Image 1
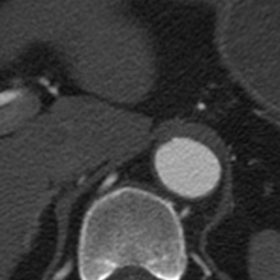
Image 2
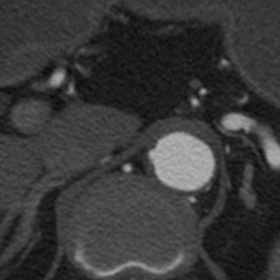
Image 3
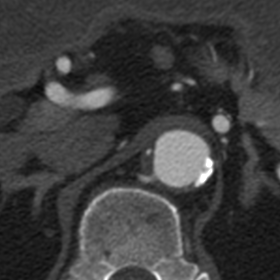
Consecutive axial CT angiogram images running from head to feet.
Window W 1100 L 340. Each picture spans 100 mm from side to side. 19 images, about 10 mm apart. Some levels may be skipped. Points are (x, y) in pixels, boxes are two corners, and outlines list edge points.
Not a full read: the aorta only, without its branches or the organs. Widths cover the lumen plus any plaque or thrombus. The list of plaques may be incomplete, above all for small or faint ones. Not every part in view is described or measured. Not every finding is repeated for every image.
Image 1. Aorta (156, 138)-(219, 195): no aneurysm, dissection or stenosis, 24 x 20 mm.
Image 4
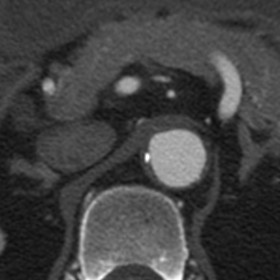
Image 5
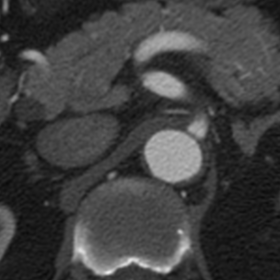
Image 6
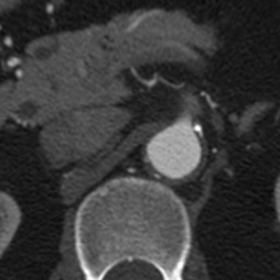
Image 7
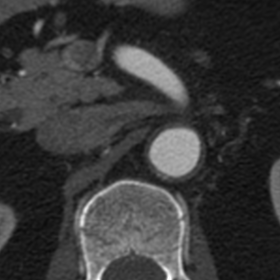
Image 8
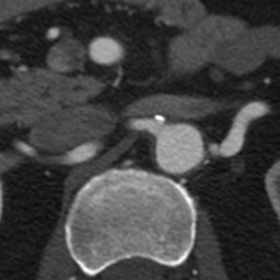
Image 7. Aorta (150, 129)-(198, 175): no aneurysm, dissection or stenosis, diameter about 18 mm.
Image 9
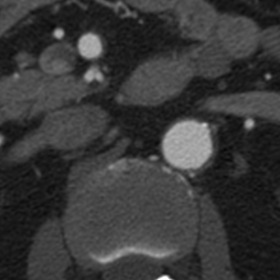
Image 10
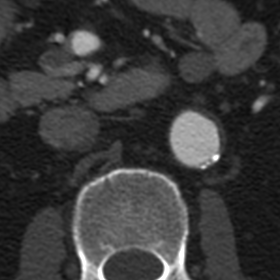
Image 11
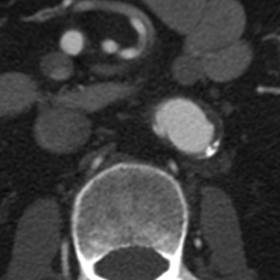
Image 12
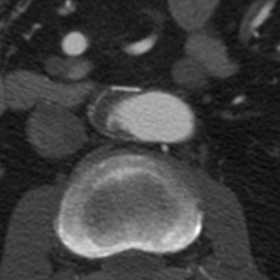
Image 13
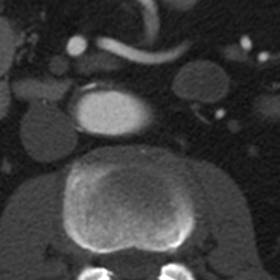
Image 11. Abdominal aorta (154, 99)-(221, 158): no aneurysm, dissection or stenosis, short axis about 19 mm (oblique cut). Patent lumen: (195, 135). Non-calcified plaque or thrombus: (214, 119), on the left side. Wall calcification: (210, 152), along the left posterior wall.
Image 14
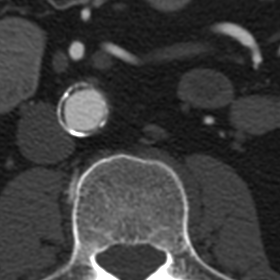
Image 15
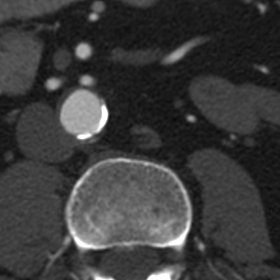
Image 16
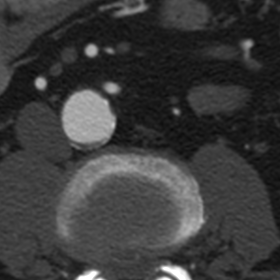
Image 15. Abdominal aorta (60, 89)-(108, 141): not aneurysmal, dissected or narrowed, about 18 mm across. Patent lumen: (80, 111). Wall calcification: (105, 114), along the left wall.
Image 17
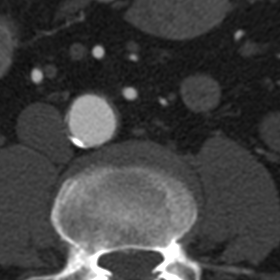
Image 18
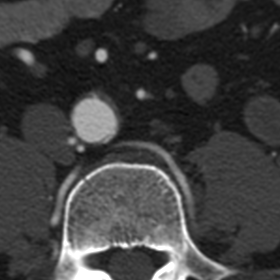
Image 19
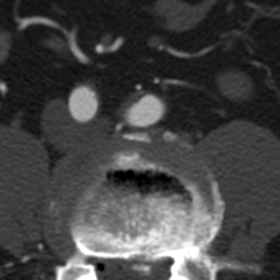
Image 18. Abdominal aorta (73, 97)-(114, 141): single lumen, without aneurysm or stenosis, 17 x 15 mm.
Impression:
No aneurysm, dissection or stenosis on these images. Atherosclerosis, with calcified and non-calcified wall material.